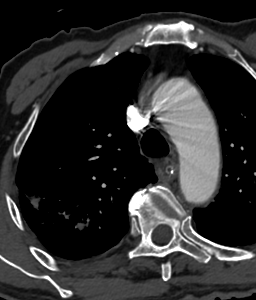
CT angiography of the upper chest, axial slice.
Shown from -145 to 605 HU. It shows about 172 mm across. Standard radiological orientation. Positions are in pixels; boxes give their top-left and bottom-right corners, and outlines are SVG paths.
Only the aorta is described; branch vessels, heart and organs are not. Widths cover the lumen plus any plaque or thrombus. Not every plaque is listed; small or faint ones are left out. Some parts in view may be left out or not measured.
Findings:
Aortic arch outline M171 79H177L194 88L209 111L215 127L218 146L216 182L211 194L205 200L199 202L189 201L182 191L180 183V155L164 123L158 118L157 108L154 105V93L162 84Z: no aneurysm, dissection or stenosis, cut lengthwise, about 31 mm wide.
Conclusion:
No aneurysm, dissection or stenosis here.